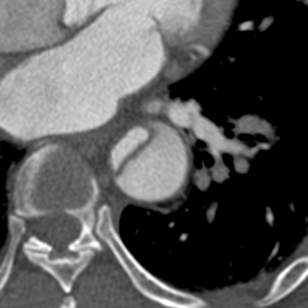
Transverse CT angiography image through the chest.
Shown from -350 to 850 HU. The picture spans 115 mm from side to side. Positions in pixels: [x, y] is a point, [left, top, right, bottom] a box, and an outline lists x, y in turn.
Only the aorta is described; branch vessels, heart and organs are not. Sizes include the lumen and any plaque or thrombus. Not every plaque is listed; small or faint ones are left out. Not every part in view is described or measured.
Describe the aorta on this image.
Descending aorta [111, 121, 187, 201]: dissection, with two lumens, diameter about 30 mm. True lumen: outline [137, 125, 149, 126, 149, 138, 128, 157, 133, 161, 124, 173, 120, 166, 113, 173, 111, 148], on the right anterior side, about 540 HU. False lumen: [158, 171], near 480 HU.